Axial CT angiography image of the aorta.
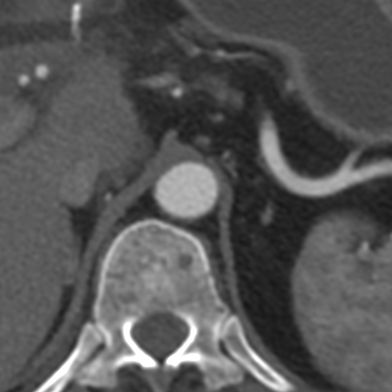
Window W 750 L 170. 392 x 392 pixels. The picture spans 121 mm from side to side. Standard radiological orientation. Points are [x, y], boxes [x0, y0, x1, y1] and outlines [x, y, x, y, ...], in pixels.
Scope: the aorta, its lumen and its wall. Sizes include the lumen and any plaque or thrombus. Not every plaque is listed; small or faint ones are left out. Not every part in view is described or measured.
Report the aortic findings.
Aorta: [158, 164, 213, 213]
- finding: no aneurysm, dissection or stenosis
- size: measuring 18 by 15 mm
- patent lumen: near 310 HU